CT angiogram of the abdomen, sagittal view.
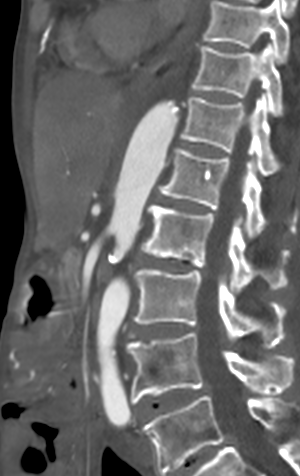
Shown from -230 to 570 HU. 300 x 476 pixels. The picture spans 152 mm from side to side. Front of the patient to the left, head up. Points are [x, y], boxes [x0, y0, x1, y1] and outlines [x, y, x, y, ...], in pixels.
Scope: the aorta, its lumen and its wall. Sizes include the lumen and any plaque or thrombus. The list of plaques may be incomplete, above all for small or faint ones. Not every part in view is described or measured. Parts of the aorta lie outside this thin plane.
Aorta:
Aorta from the diaphragm to the abdominal part outline [167, 100, 172, 100, 181, 111, 174, 113, 177, 119, 164, 153, 162, 167, 143, 202, 137, 229, 127, 249, 118, 262, 111, 264, 107, 261, 109, 258, 107, 256, 118, 247, 117, 235, 114, 231, 116, 194, 130, 142, 148, 113]: no aneurysm, dissection or stenosis, up to about 19 mm wide on this picture. Calcified plaque: [111, 259]; [175, 108].
Abdominal aorta outline [114, 281, 123, 283, 127, 290, 126, 308, 113, 333, 112, 343, 108, 347, 113, 351, 111, 356, 113, 366, 129, 411, 127, 421, 122, 424, 115, 424, 106, 410, 103, 396, 103, 362, 99, 343, 102, 302, 107, 289]: single lumen, without aneurysm or stenosis, greatest width here about 12 mm.
IMPRESSION
No aneurysm, dissection or stenosis here. Atherosclerosis, with calcified plaque.